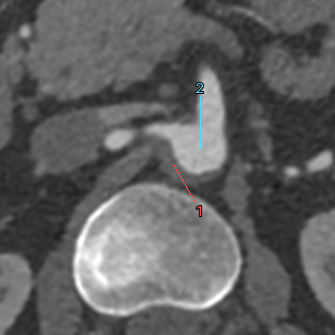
CT angiography of the abdomen, axial slice.
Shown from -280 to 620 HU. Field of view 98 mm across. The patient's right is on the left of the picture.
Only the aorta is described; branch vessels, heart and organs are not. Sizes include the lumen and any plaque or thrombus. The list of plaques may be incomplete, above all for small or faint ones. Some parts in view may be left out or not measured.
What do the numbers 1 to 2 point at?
1. Non-calcified plaque or thrombus in the abdominal aorta.
2. Lumen of the abdominal aorta.
No aneurysm, dissection or stenosis here. Atherosclerosis, with non-calcified plaque or thrombus.